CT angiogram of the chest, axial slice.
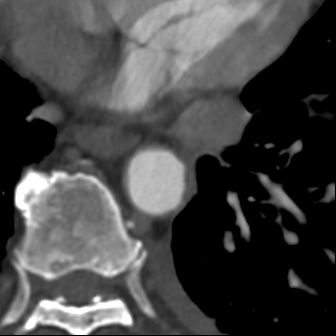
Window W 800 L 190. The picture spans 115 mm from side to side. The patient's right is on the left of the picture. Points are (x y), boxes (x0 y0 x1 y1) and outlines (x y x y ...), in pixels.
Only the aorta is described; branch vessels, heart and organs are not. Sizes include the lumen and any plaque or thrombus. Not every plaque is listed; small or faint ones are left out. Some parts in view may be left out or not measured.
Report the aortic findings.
Descending thoracic aorta (126 147 192 215): not aneurysmal, dissected or narrowed, 24 x 23 mm.